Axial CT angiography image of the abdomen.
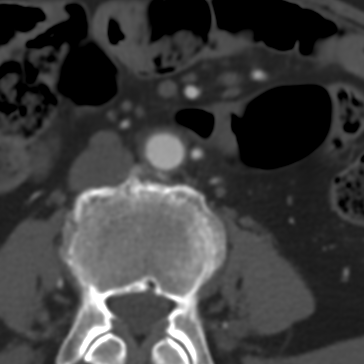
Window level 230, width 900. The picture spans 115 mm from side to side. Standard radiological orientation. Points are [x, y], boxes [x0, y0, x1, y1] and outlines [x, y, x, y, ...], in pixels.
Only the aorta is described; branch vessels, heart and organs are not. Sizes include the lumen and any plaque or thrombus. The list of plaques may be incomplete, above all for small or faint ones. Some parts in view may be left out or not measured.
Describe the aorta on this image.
Abdominal aorta [145, 134, 182, 169]: not aneurysmal, dissected or narrowed, diameter about 12 mm.